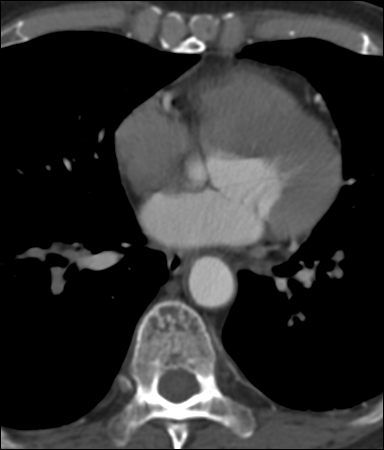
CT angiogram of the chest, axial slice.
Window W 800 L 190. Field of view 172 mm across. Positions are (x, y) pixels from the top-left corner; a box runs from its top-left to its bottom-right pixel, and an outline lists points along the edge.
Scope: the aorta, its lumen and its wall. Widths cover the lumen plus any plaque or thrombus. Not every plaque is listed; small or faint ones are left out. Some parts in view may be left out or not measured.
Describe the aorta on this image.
Descending aorta (185, 257)-(233, 306): no aneurysm, dissection or stenosis, 23 x 22 mm.